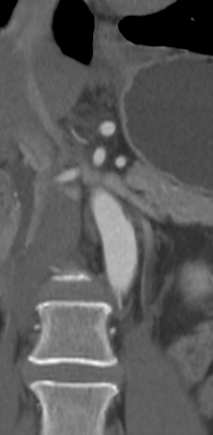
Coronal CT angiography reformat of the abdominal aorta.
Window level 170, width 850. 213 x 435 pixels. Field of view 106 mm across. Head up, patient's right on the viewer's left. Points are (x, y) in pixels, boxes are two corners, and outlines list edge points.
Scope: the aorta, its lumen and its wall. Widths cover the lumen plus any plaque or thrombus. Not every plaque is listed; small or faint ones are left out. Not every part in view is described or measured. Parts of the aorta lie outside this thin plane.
FINDINGS
Abdominal aorta outline (98, 192) (105, 192) (117, 203) (132, 229) (136, 260) (130, 279) (123, 291) (116, 291) (109, 279) (105, 244) (93, 209) (93, 199): unremarkable, greatest width here about 16 mm.
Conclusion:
Normal aorta here.